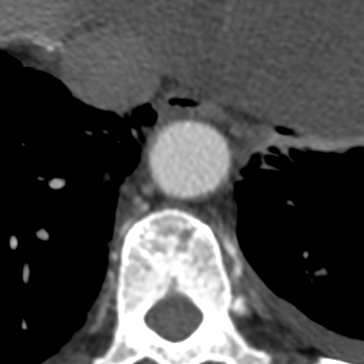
CT angiogram of the chest, axial slice.
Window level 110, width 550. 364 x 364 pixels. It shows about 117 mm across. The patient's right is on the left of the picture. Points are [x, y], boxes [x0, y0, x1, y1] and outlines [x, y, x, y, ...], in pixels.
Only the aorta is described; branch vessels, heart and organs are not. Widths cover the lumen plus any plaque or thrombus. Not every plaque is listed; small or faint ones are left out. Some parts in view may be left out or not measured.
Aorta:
Descending thoracic aorta outline [176, 122, 208, 126, 223, 139, 227, 170, 213, 189, 196, 195, 174, 195, 153, 176, 153, 145, 160, 132]: no aneurysm, dissection or stenosis, 25 x 24 mm.
IMPRESSION
No aneurysm, dissection or stenosis here.